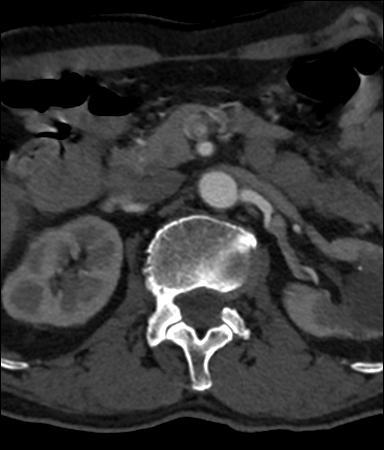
Transverse CT angiography image through the abdomen.
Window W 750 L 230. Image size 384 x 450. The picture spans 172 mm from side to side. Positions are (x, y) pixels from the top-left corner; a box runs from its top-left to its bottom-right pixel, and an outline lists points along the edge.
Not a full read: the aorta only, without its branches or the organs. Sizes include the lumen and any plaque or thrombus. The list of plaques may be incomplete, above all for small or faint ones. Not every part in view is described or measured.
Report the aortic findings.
Abdominal aorta (201, 173)-(236, 206): not aneurysmal, dissected or narrowed, measuring 18 by 15 mm.